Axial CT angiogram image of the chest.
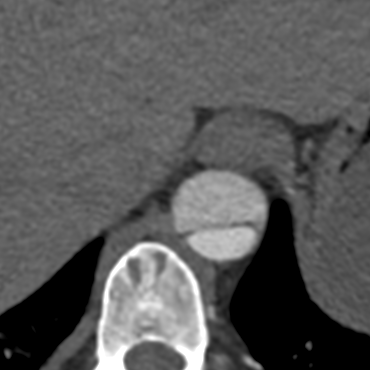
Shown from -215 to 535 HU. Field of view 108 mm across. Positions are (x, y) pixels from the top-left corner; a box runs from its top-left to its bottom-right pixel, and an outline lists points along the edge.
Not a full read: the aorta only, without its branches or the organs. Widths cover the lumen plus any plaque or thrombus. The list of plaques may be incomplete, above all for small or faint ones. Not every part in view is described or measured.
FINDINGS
Descending thoracic aorta (174, 173)-(263, 260): dissection, 26 x 25 mm. True lumen: (221, 243), on the posterior side. False lumen: outline (202, 173) (230, 173) (248, 182) (263, 199) (263, 215) (256, 220) (202, 223) (180, 230) (174, 215) (176, 199) (181, 187), along the anterior wall, about 250 HU.
IMPRESSION
Dissection of the descending thoracic aorta.